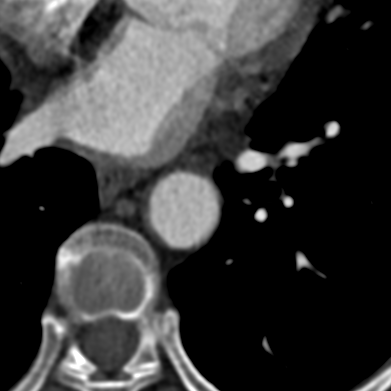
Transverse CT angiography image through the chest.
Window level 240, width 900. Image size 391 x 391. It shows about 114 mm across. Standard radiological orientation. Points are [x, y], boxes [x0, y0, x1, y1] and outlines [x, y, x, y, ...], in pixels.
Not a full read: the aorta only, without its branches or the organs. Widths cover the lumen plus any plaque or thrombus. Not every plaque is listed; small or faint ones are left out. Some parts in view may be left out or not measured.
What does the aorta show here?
Descending thoracic aorta [140, 170, 220, 249]: no aneurysm, dissection or stenosis, 23 x 23 mm. Non-calcified plaque or thrombus: [144, 209], on the right side.